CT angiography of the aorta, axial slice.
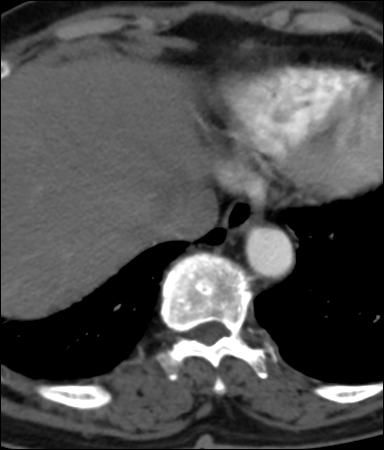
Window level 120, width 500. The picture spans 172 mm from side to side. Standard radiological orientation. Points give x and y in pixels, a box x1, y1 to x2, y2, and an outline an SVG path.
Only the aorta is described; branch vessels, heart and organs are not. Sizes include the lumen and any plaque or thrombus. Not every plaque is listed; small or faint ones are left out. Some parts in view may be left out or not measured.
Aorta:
Aorta x1=249 y1=230 x2=290 y2=273: no aneurysm, dissection or stenosis, 21 x 19 mm.
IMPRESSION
No aneurysm, dissection or stenosis here.